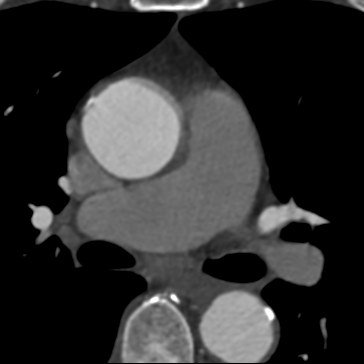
Transverse CT angiogram image through the chest.
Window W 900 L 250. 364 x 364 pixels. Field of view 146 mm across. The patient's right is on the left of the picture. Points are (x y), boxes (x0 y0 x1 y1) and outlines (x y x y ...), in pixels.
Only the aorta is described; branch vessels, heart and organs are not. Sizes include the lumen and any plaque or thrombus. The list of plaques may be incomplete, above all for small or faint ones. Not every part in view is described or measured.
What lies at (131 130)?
Contrast-filled lumen of the proximal ascending aorta.
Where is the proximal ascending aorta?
Outline (121 80 137 80 155 90 170 103 179 120 174 154 158 171 148 176 120 177 109 172 89 152 84 142 81 122 86 100 100 90 103 82).
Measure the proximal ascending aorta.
Diameter about 39 mm.
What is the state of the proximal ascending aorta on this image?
Borderline in width, below aneurysm size; no dissection or stenosis.
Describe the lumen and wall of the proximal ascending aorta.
Contrast-filled lumen: about 420 HU.
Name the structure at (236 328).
Contrast-filled lumen of the descending aorta.
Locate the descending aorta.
Outline (234 290 253 295 262 304 269 304 274 311 271 344 256 362 225 361 212 353 201 337 203 314 219 295).
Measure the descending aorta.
Partly outside the picture.
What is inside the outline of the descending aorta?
Contrast-filled lumen: about 380 HU. Calcified plaque: (270 314), along the left anterior wall.
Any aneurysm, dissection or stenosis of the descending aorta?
No aneurysm, dissection or stenosis.